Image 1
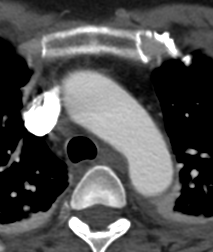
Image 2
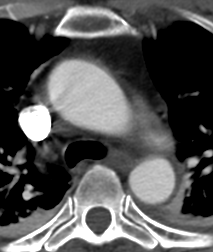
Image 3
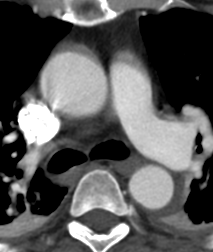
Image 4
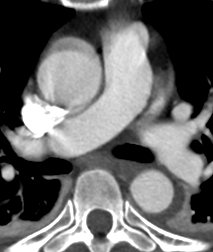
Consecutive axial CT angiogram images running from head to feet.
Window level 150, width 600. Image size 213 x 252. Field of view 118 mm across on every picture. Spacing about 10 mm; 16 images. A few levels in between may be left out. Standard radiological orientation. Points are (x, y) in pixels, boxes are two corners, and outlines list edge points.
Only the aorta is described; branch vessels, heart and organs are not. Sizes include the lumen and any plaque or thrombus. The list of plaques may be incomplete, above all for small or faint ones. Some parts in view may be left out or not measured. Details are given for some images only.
Image 1. Aortic arch outline (77, 73) (101, 75) (119, 87) (144, 111) (154, 129) (159, 133) (169, 155) (170, 182) (162, 190) (143, 193) (132, 181) (127, 156) (106, 138) (99, 136) (88, 126) (74, 118) (74, 113) (65, 102) (65, 82): unremarkable, seen along its length, about 28 mm in width.
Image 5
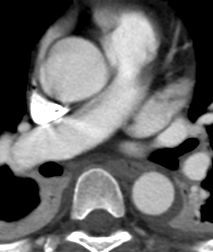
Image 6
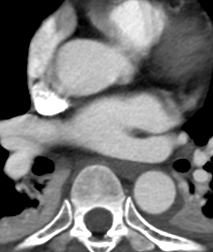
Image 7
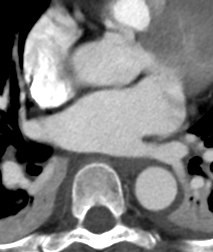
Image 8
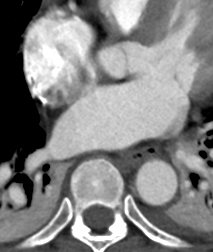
Image 7. Descending aorta outline (149, 168) (160, 168) (167, 172) (175, 183) (175, 194) (162, 207) (144, 205) (136, 193) (136, 183) (139, 176): normal, diameter about 22 mm.
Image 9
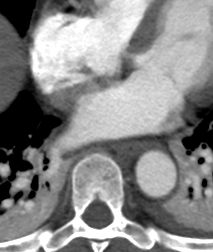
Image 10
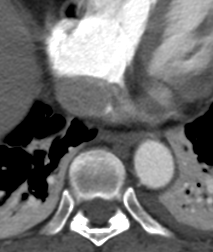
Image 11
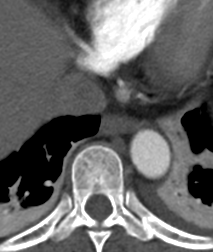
Image 9. Descending aorta outline (151, 151) (163, 154) (171, 161) (175, 169) (173, 185) (163, 194) (150, 194) (139, 185) (136, 178) (138, 162): unremarkable, about 23 mm across.
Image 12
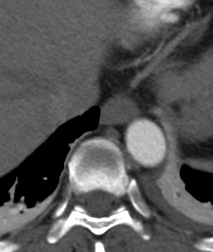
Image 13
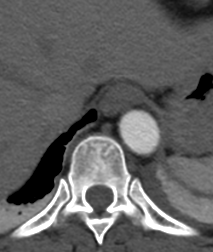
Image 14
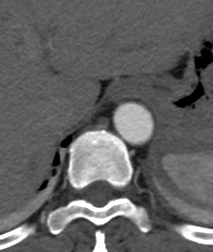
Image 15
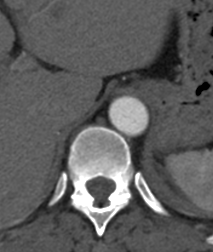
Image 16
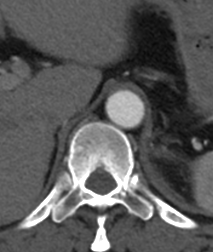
Image 15. Aorta outline (122, 97) (135, 97) (144, 106) (146, 123) (136, 133) (121, 132) (115, 126) (111, 117) (110, 109): normal, measuring 22 by 20 mm.
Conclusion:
Borderline calibre of the ascending aorta, seen from images 3 to 5. No dissection or stenosis on these images.